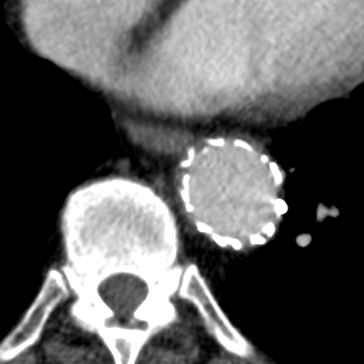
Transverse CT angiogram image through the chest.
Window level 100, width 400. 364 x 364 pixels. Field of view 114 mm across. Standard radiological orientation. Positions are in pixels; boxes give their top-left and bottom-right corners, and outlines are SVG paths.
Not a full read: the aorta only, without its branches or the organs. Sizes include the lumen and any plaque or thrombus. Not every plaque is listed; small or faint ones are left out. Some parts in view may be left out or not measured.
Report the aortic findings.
Descending aorta x1=182 y1=148 x2=275 y2=240: single lumen, without aneurysm or stenosis, about 30 mm across. A stent is in place; its struts show as bright spots around the lumen.